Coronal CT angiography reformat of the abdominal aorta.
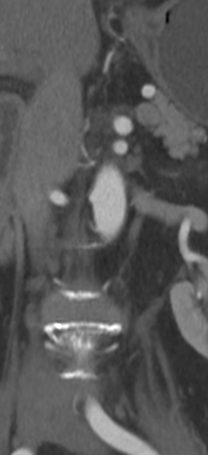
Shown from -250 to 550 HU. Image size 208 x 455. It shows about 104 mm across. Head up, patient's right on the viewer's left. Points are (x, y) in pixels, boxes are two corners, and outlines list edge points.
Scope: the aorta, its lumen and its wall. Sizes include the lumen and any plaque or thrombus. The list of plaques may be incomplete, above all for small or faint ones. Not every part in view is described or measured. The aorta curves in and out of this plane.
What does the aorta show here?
[{"segment": "abdominal aorta", "location": "(90, 168)-(123, 232)", "finding": "not aneurysmal, dissected or narrowed", "size": "up to about 15 mm wide on this picture"}]